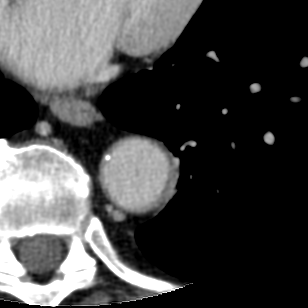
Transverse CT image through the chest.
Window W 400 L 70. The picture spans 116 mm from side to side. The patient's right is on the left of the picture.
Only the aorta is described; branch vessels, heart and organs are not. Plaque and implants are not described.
In view: descending thoracic aorta.
IMPRESSION
Contrast-enhanced, venous phase. Attenuation in the aorta is near 140 HU. No aneurysm or dissection.